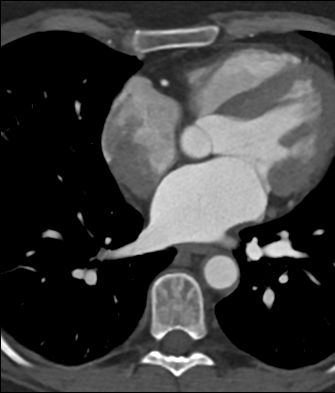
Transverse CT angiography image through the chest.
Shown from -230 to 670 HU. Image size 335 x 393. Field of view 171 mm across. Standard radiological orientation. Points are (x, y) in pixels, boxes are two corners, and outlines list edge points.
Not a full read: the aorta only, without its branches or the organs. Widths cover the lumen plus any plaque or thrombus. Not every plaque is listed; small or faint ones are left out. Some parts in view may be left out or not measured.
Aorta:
Descending aorta outline (217, 255) (229, 258) (236, 267) (236, 278) (229, 286) (214, 287) (207, 281) (204, 274) (204, 268) (208, 261): normal, about 17 mm across.
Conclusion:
Normal aorta here.